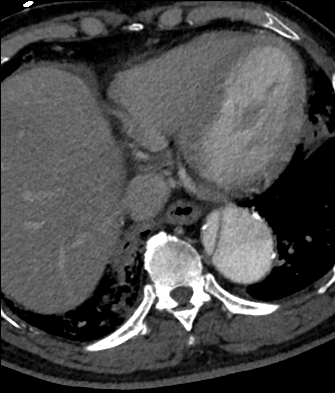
CT angiography of the chest, axial slice.
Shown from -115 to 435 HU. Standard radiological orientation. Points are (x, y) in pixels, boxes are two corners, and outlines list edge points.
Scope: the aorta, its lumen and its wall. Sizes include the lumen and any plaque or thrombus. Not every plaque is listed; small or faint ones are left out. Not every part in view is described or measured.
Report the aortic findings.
Descending aorta (200, 200)-(275, 283): dissection, with two lumens. True lumen: (208, 238), on the right anterior side. False lumen: (244, 251), about 260 HU. Wall calcification: (204, 227), along the right anterior wall.